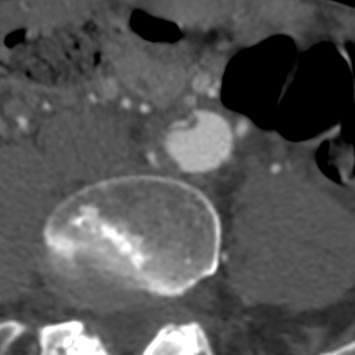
Transverse CT angiogram image through the abdomen.
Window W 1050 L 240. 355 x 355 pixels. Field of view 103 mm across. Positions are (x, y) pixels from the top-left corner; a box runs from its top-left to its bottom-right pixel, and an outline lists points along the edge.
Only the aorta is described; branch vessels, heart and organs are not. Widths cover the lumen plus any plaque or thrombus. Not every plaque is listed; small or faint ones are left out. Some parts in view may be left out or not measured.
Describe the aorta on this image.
[{"segment": "abdominal aorta", "location": "outline (194, 111) (212, 111) (224, 118) (231, 128) (231, 151) (217, 168) (171, 175) (154, 161) (152, 137) (166, 120) (185, 118)", "finding": "dissection, with two lumens", "size": "25 x 18 mm", "true lumen": "(179, 126), on the right anterior side, near 280 HU", "false lumen": "outline (194, 111) (212, 111) (231, 128) (229, 156) (212, 170) (180, 170) (165, 151) (165, 135) (192, 127) (197, 122), along the left wall, near 440 HU", "non-calcified plaque or thrombus": "(163, 159), on the right side, about 90 HU"}]